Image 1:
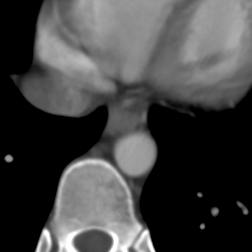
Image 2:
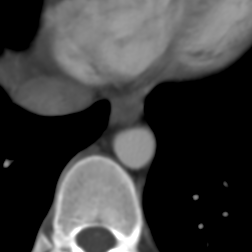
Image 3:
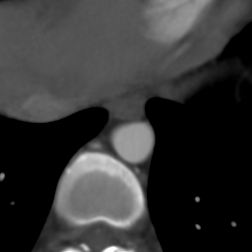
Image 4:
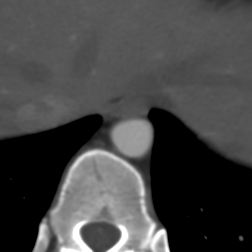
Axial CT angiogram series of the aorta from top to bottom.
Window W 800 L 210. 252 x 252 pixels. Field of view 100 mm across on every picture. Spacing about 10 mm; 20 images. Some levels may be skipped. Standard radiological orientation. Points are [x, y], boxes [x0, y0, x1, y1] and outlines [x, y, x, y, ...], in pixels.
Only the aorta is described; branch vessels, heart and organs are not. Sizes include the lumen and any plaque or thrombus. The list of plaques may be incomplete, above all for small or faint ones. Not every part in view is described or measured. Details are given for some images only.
Image 1. Descending aorta outline [132, 135, 142, 135, 153, 149, 149, 165, 139, 173, 125, 171, 117, 160, 118, 144]: normal, measuring 16 by 14 mm.
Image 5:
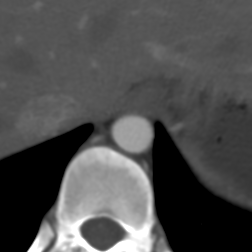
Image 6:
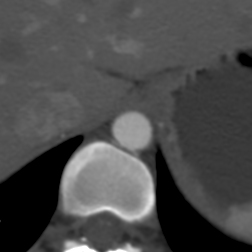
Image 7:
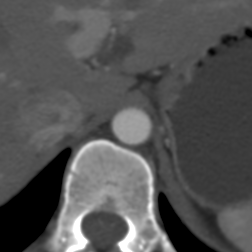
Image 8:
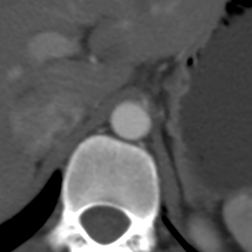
Image 6. Aorta outline [129, 113, 137, 113, 148, 122, 148, 141, 137, 148, 124, 146, 115, 136, 115, 124]: no aneurysm, dissection or stenosis, diameter about 14 mm.
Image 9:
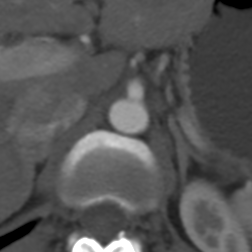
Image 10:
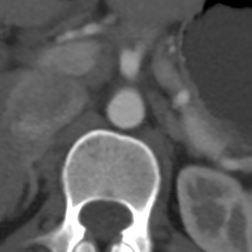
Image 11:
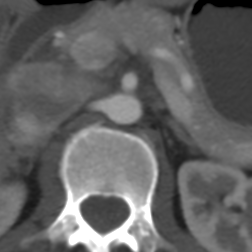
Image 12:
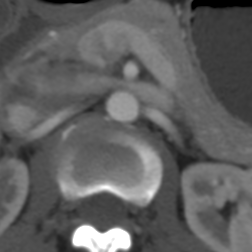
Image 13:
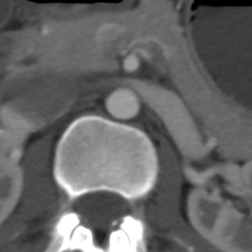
Image 13. Abdominal aorta outline [116, 91, 129, 91, 134, 96, 136, 110, 130, 116, 116, 116, 108, 108, 108, 99]: not aneurysmal, dissected or narrowed, about 11 mm across.
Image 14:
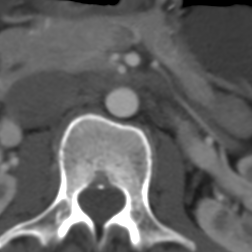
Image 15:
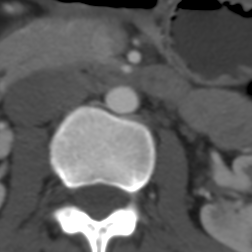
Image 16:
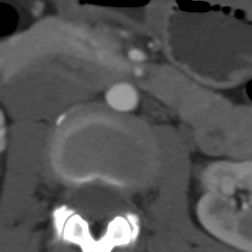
Image 14. Abdominal aorta outline [117, 90, 128, 90, 134, 95, 134, 109, 129, 114, 115, 114, 108, 107, 108, 97]: no aneurysm, dissection or stenosis, about 11 mm across.
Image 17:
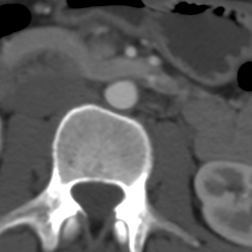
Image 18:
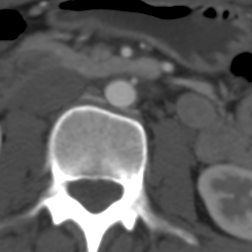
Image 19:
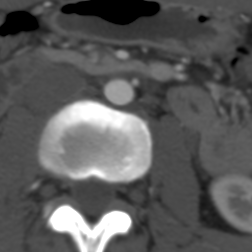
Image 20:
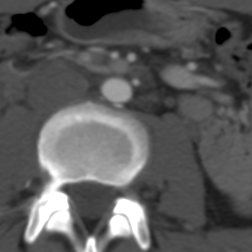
Image 19. Abdominal aorta outline [114, 81, 124, 81, 131, 88, 131, 97, 126, 102, 113, 102, 108, 97, 107, 86]: not aneurysmal, dissected or narrowed, measuring 10 by 9 mm.
Conclusion:
No aneurysm, dissection or stenosis on these images.